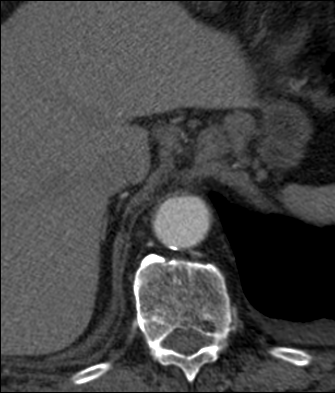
CT angiography of the aorta, axial slice.
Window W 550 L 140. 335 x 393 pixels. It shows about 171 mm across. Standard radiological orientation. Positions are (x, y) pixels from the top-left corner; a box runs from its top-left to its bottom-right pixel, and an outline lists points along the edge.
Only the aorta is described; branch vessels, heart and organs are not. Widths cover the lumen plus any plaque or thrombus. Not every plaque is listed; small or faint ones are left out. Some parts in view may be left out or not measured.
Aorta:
Aorta (155, 197)-(207, 248): single lumen, without aneurysm or stenosis, diameter about 28 mm. Wall calcification: (174, 248), on the posterior side.
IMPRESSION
No aneurysm, dissection or stenosis here. Aortic wall calcification.